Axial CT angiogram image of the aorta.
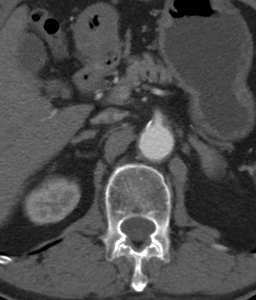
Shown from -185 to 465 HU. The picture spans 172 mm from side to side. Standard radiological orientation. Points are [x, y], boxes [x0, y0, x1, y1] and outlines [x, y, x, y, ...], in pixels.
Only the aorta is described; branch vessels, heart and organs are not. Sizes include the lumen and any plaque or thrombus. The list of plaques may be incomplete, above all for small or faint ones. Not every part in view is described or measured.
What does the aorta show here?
[{"segment": "aorta", "location": "[139, 121, 172, 159]", "finding": "single lumen, without aneurysm or stenosis", "size": "measuring 26 by 22 mm", "wall calcification": "[149, 124], along the anterior wall"}]